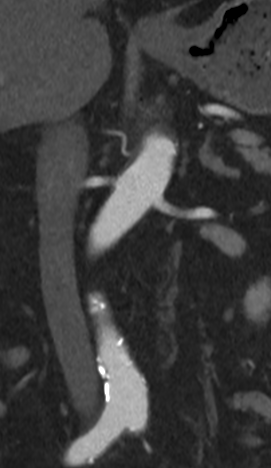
CT angiogram of the abdomen, coronal view.
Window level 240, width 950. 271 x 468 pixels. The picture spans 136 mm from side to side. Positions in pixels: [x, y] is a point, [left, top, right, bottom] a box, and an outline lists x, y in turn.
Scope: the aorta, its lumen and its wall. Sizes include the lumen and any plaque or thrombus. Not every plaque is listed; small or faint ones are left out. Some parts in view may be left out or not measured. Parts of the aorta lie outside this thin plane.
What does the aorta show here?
Abdominal aorta: outline [148, 136, 165, 136, 177, 148, 175, 154, 171, 156, 171, 169, 161, 194, 163, 202, 149, 205, 140, 217, 118, 237, 108, 245, 96, 248, 91, 235, 92, 230, 106, 201, 115, 190, 114, 183, 137, 160]
- finding: not aneurysmal, dissected or narrowed
- size: greatest width here about 21 mm
Abdominal aorta: [94, 328, 147, 427]
- finding: not aneurysmal, dissected or narrowed
- size: up to about 20 mm wide on this picture
- calcified plaque: [102, 371]; [106, 389]; [119, 342]